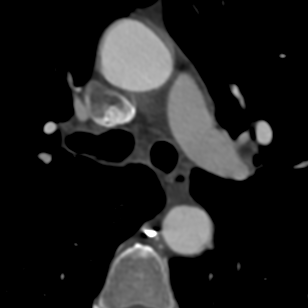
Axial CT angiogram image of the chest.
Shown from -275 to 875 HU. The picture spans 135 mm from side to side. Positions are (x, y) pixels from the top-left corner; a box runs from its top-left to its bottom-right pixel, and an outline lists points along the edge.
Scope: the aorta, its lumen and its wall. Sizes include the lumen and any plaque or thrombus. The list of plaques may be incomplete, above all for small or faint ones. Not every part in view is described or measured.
Aorta:
Ascending aorta (99, 19)-(172, 91): not aneurysmal, dissected or narrowed, about 32 mm across.
Descending aorta (162, 207)-(210, 253): not aneurysmal, dissected or narrowed, 22 x 21 mm.
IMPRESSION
No aneurysm, dissection or stenosis here.